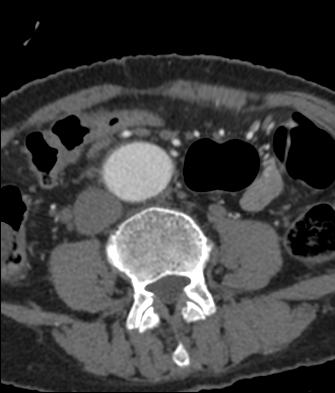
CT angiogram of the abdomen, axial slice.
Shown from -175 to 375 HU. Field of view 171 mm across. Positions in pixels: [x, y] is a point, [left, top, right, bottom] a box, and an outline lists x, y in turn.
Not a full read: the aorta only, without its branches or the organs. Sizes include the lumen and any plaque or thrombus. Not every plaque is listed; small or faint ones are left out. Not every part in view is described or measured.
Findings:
Abdominal aorta [103, 143, 172, 201]: aneurysmal, measuring 36 by 30 mm. Contrast-filled lumen: about 220 HU.
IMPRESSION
Aneurysm of the abdominal aorta.